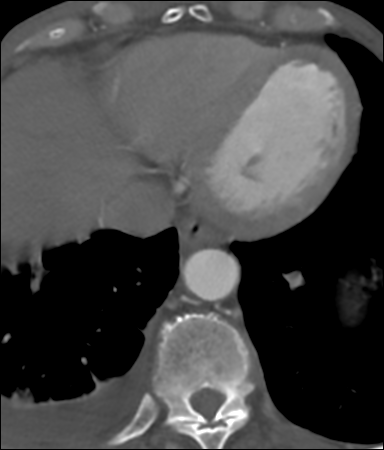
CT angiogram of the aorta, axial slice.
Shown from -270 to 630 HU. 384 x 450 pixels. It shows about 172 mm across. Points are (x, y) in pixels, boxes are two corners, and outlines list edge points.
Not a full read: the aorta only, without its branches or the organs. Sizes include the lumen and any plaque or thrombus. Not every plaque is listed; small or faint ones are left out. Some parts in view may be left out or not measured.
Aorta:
Aorta (186, 251)-(236, 297): not aneurysmal, dissected or narrowed, diameter about 22 mm. Lumen: about 320 HU.
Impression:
No aneurysm, dissection or stenosis here.